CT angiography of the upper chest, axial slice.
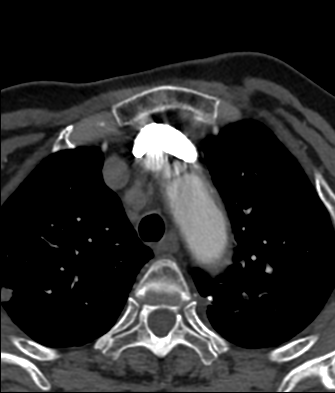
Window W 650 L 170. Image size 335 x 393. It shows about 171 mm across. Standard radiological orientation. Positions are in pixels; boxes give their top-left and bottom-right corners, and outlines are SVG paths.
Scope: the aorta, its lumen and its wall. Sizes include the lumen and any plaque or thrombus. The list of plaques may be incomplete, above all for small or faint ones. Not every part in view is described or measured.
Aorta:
Aortic arch x1=162 y1=162 x2=226 y2=262: no aneurysm, dissection or stenosis, seen along its length, about 24 mm in width.
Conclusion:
No aneurysm, dissection or stenosis here.